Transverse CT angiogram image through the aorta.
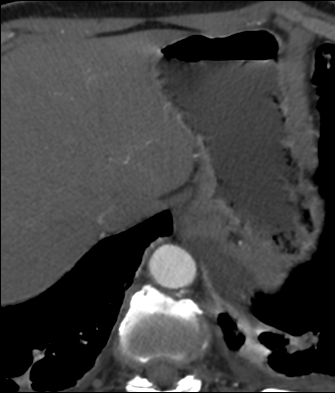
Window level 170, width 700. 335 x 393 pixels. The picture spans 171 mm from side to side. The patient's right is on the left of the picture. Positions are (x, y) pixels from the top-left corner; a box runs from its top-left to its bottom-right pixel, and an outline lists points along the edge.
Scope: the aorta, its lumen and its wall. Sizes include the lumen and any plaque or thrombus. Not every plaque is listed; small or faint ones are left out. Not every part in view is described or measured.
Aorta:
Aorta (151, 245)-(194, 287): normal, 24 x 21 mm. Patent lumen: near 320 HU.
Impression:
Normal aorta here.